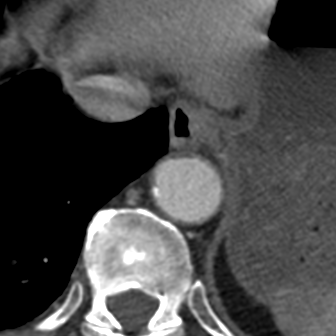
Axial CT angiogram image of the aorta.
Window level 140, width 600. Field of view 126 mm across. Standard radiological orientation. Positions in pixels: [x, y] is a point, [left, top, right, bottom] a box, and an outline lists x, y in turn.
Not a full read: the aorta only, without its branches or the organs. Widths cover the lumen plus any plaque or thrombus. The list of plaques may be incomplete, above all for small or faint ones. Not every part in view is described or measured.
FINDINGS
Aorta [152, 160, 219, 220]: no aneurysm, dissection or stenosis, measuring 26 by 23 mm. Calcified plaque: [156, 190], along the right wall.
Summary:
No aneurysm, dissection or stenosis here. Atherosclerosis, with aortic wall calcification.